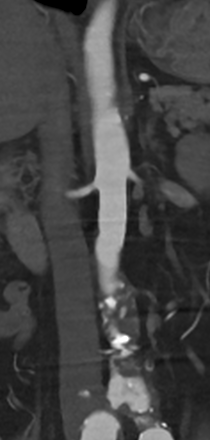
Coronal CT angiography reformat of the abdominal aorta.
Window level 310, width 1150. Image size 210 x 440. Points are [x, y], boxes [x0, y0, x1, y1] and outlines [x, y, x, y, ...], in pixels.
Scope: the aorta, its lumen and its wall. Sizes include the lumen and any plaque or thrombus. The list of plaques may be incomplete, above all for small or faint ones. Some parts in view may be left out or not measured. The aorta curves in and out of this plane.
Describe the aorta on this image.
[{"segment": "aorta from the descending thoracic part to the abdominal part", "location": "outline [104, 4, 109, 4, 111, 18, 107, 40, 113, 87, 107, 98, 111, 106, 116, 106, 111, 108, 120, 118, 130, 171, 124, 183, 124, 236, 115, 262, 101, 262, 96, 250, 101, 232, 100, 182, 96, 176, 95, 98, 86, 50, 87, 30]", "finding": "no aneurysm, dissection or stenosis"},
{"segment": "abdominal aorta", "location": "outline [101, 263, 115, 263, 110, 280, 121, 283, 119, 290, 129, 296, 140, 330, 126, 336, 136, 339, 118, 341, 103, 334, 101, 326, 108, 320, 103, 316, 101, 296, 108, 292, 96, 290, 94, 284, 105, 282]", "finding": "stenosis", "size": "only partly in this plane", "lumen": "[107, 270], about 430 HU", "non-calcified wall material": "[105, 330]; [122, 302]; [129, 324]", "wall calcification": "[109, 301]; [125, 338]"},
{"segment": "abdominal aorta", "location": "outline [118, 365, 126, 365, 136, 376, 123, 379, 136, 379, 141, 385, 151, 386, 144, 388, 154, 391, 147, 396, 147, 404, 155, 407, 152, 410, 159, 411, 159, 414, 96, 414, 117, 408, 112, 406, 108, 393]", "finding": "single lumen, without aneurysm or stenosis", "size": "only partly in this plane", "lumen": "[120, 392], near 480 HU", "non-calcified wall material": "[125, 409]; [128, 374]", "wall calcification": "[130, 384]; [140, 410]"}]